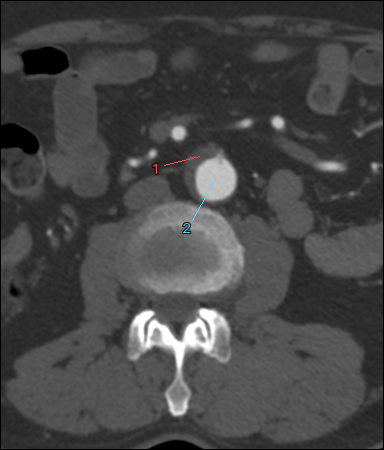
Axial CT angiogram image of the abdomen.
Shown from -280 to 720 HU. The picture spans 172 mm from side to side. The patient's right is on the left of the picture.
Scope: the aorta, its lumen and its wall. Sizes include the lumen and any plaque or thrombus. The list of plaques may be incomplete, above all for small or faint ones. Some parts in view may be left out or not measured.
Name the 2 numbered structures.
1. Non-calcified plaque or thrombus in the abdominal aorta.
2. Contrast-filled lumen of the abdominal aorta.
No aneurysm, dissection or stenosis here. Non-calcified plaque or thrombus.